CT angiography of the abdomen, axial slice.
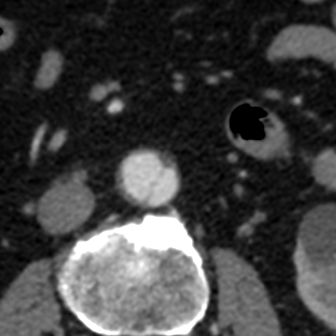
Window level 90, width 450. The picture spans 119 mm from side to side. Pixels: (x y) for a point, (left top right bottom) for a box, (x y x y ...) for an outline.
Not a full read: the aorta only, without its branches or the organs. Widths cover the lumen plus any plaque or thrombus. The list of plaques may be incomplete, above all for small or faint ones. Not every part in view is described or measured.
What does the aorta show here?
Abdominal aorta (118 151 178 206): dissection, about 21 mm across. True lumen: outline (136 152 152 152 163 165 159 181 142 202 134 199 122 185 122 164), along the right anterior wall, about 200 HU. False lumen: (163 193), on the left posterior side, about 200 HU.